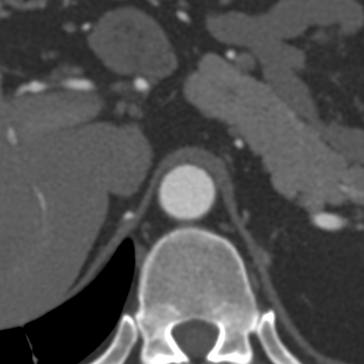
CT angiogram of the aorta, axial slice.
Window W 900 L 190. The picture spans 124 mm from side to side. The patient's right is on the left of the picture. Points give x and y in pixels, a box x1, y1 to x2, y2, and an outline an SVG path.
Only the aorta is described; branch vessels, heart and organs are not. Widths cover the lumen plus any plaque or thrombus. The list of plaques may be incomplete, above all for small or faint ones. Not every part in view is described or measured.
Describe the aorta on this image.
Aorta: x1=161 y1=165 x2=213 y2=219
- finding: single lumen, without aneurysm or stenosis
- size: diameter about 18 mm
- lumen: near 390 HU